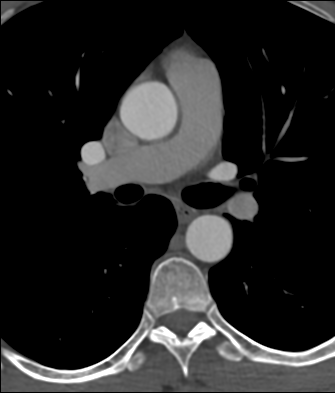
Transverse CT angiogram image through the chest.
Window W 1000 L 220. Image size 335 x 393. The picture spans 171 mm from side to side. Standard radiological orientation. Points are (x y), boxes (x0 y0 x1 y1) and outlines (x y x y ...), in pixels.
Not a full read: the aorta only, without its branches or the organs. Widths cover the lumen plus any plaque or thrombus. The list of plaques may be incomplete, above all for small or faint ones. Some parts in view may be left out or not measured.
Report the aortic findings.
[{"segment": "ascending aorta", "location": "(121 81 177 139)", "finding": "single lumen, without aneurysm or stenosis", "size": "measuring 30 by 29 mm"},
{"segment": "descending aorta", "location": "(186 215 231 261)", "finding": "not aneurysmal, dissected or narrowed", "size": "measuring 24 by 24 mm", "lumen": "near 360 HU"}]